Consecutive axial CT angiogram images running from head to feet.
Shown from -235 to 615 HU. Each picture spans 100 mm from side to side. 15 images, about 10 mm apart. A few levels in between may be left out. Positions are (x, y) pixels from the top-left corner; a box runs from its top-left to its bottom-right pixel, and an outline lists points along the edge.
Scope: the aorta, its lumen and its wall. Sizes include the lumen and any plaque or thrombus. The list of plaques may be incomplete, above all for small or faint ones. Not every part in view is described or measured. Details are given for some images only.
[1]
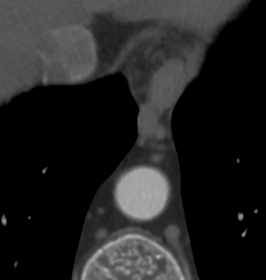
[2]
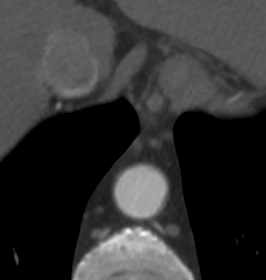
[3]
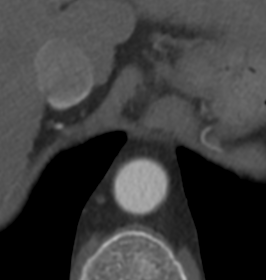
Image 2. Aorta (117, 168)-(164, 216): single lumen, without aneurysm or stenosis, about 18 mm across.
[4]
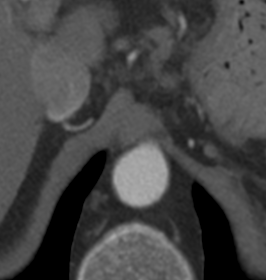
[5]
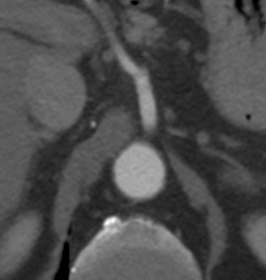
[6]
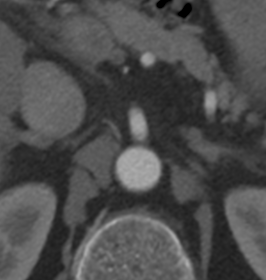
Image 4. Aorta (115, 151)-(166, 203): not aneurysmal, dissected or narrowed, 20 x 19 mm.
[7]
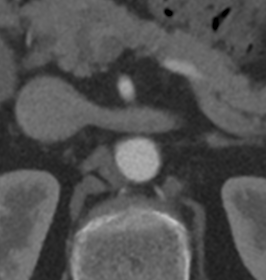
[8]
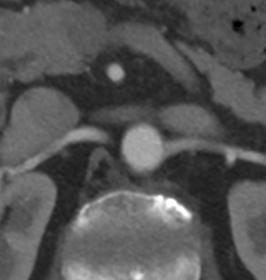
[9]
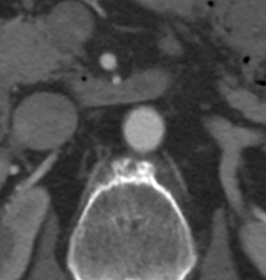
Image 9. Abdominal aorta (126, 110)-(160, 148): no aneurysm, dissection or stenosis, about 14 mm across.
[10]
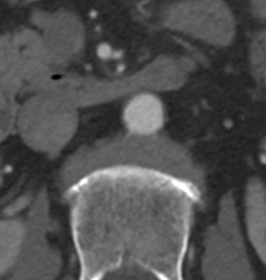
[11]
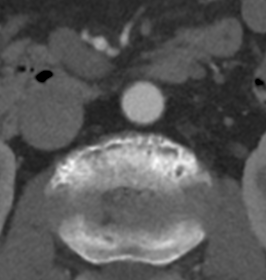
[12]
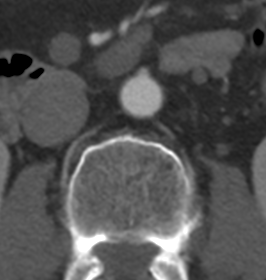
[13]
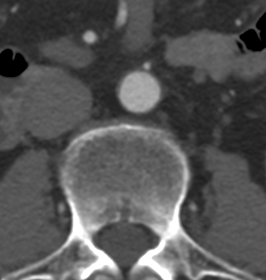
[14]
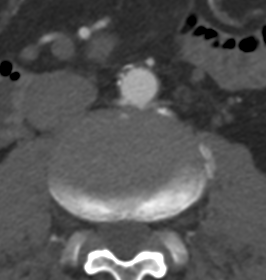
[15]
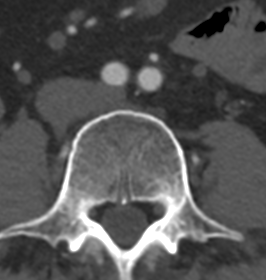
Image 11. Abdominal aorta (124, 85)-(160, 119): no aneurysm, dissection or stenosis, 14 x 13 mm.
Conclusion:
No aneurysm, dissection or stenosis on these images.